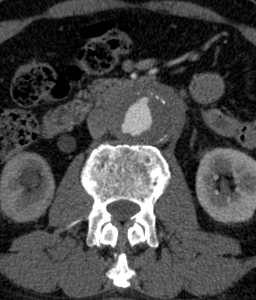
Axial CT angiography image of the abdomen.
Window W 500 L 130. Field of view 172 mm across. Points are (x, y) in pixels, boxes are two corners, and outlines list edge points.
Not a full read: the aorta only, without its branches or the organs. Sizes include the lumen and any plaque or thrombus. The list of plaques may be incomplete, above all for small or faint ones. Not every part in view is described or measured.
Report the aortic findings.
Abdominal aorta (117, 92)-(171, 144): aneurysmal dilatation, 37 x 36 mm. Lumen: outline (142, 98) (147, 98) (146, 105) (151, 119) (149, 126) (133, 135) (128, 131) (123, 132) (122, 125) (129, 108) (138, 103), on the right side, about 230 HU. Non-calcified wall material: (160, 120), about 40 HU.